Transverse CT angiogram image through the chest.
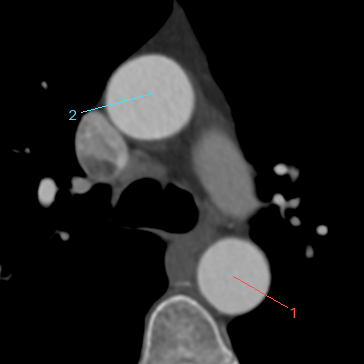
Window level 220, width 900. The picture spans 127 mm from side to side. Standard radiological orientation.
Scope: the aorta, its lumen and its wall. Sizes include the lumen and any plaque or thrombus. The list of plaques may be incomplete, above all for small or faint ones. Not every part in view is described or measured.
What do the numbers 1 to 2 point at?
1. Lumen of the descending thoracic aorta.
2. Lumen of the ascending aorta.
No aneurysm, dissection or stenosis here.